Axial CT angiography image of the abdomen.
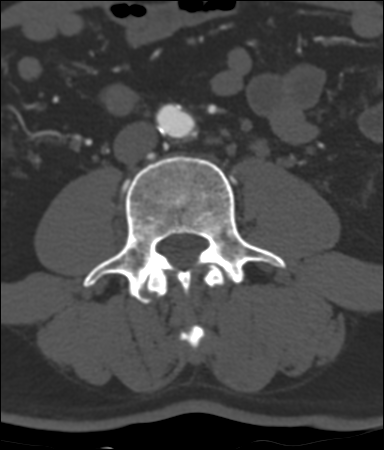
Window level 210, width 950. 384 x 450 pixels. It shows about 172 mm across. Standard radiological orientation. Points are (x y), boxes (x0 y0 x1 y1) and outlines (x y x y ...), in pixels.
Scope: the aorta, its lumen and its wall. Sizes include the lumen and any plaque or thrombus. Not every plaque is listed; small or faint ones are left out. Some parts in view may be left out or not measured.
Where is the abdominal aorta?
Outline (165 105 179 105 192 118 194 132 191 135 173 137 163 135 158 130 158 112).
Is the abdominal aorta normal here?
Single lumen, without aneurysm or stenosis.
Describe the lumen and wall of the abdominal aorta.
Lumen: about 430 HU. Calcified plaque: (161 130), on the right posterior side.
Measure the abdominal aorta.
About 14 mm wide, cut at a slant.